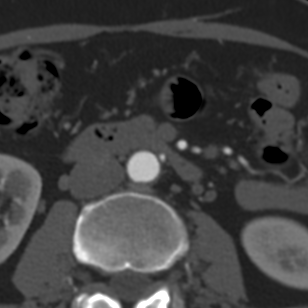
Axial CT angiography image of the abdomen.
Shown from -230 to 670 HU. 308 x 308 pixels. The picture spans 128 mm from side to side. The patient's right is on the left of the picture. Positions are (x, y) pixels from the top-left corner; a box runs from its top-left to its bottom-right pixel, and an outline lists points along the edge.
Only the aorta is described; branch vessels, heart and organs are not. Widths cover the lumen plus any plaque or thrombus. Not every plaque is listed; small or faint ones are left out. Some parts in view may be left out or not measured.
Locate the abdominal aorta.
(128, 151)-(161, 185).
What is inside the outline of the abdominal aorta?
Lumen: near 440 HU.
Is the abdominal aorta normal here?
Not aneurysmal, dissected or narrowed.
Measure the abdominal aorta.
About 14 mm across.